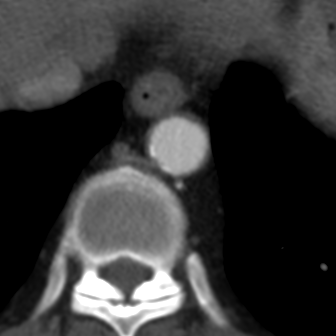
Axial CT angiogram image of the chest.
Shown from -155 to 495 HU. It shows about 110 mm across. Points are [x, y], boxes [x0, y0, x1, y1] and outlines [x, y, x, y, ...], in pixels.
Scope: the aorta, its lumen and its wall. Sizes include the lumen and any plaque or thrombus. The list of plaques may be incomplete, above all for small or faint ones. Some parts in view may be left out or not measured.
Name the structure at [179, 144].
Patent lumen of the descending aorta.
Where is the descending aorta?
Outline [168, 111, 188, 111, 196, 115, 209, 132, 209, 153, 205, 161, 188, 174, 168, 174, 160, 170, 147, 153, 147, 132, 151, 124].
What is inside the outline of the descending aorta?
Patent lumen: outline [169, 118, 183, 118, 197, 124, 205, 134, 207, 147, 201, 161, 196, 168, 181, 174, 159, 164, 151, 145, 153, 130], about 280 HU. Non-calcified plaque or thrombus: [184, 114], along the anterior wall, near 40 HU.
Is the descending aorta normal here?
No aneurysm, dissection or stenosis.
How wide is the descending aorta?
22 x 21 mm.